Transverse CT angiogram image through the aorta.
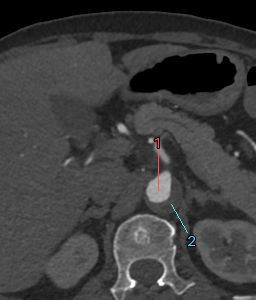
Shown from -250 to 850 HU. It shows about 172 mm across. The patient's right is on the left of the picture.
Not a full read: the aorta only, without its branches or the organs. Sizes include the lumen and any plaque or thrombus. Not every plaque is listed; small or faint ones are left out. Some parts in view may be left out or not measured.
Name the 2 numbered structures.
1. True lumen of the aorta.
2. False lumen of the aorta.
Dissection of the aorta.